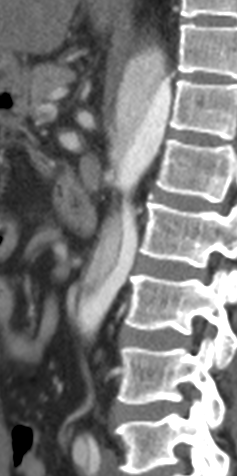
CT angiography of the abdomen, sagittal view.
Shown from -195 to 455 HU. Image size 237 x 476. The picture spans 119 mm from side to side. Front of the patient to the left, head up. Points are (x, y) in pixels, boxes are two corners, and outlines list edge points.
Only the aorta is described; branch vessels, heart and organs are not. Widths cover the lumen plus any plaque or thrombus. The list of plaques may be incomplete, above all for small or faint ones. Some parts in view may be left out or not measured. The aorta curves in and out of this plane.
FINDINGS
Aorta (104, 48)-(173, 196): dissected, with a true and a false lumen, up to about 27 mm wide on this picture. True lumen: outline (154, 48) (164, 58) (162, 77) (147, 93) (146, 109) (139, 125) (130, 128) (137, 133) (121, 147) (121, 152) (117, 151) (112, 143) (116, 136) (114, 132) (126, 128) (115, 126) (115, 105) (126, 65) (133, 57). False lumen: outline (164, 74) (170, 76) (172, 96) (164, 137) (133, 190) (124, 196) (122, 180) (118, 177) (118, 167) (122, 163) (112, 153) (115, 150) (120, 157) (123, 148) (138, 133) (136, 128) (147, 109) (149, 93) (156, 91) (154, 87), near 370 HU.
Abdominal aorta outline (122, 200) (129, 200) (135, 212) (137, 248) (133, 263) (127, 273) (127, 278) (117, 290) (94, 331) (86, 334) (82, 331) (78, 321) (82, 287) (86, 285) (84, 280) (90, 267) (90, 260) (94, 258) (102, 232) (110, 221) (110, 217) (113, 217) (121, 208): dissection, up to about 19 mm wide on this picture. True lumen: outline (115, 215) (121, 216) (122, 238) (118, 247) (118, 256) (107, 273) (105, 281) (95, 288) (85, 284) (84, 280) (100, 244) (102, 232). False lumen: outline (123, 200) (128, 200) (135, 212) (137, 248) (133, 263) (94, 331) (86, 334) (79, 326) (79, 300) (83, 297) (87, 304) (90, 297) (95, 297) (99, 285) (106, 281) (111, 268) (115, 266) (123, 238), about 330 HU.
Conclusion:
Dissection of the aorta.